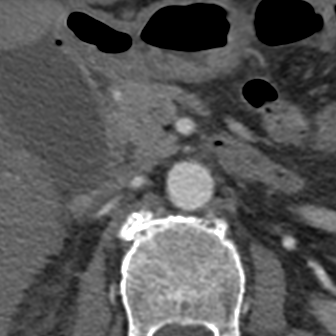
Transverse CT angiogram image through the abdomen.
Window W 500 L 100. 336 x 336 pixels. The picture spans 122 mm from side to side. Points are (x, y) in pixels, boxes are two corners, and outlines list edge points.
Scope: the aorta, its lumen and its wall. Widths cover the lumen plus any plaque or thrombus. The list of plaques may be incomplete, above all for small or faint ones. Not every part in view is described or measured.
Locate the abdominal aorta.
(168, 163)-(210, 208).
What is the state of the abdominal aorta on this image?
Not aneurysmal, dissected or narrowed.
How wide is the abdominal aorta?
Diameter about 16 mm.
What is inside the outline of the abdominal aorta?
Patent lumen: near 190 HU.